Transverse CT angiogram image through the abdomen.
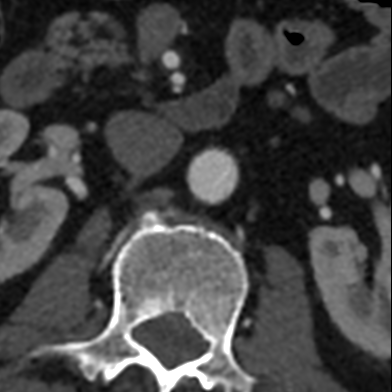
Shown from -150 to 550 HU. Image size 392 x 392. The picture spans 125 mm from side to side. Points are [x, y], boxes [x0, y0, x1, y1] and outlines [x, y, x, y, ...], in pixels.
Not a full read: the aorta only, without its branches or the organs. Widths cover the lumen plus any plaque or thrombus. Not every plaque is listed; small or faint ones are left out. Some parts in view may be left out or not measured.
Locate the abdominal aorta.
Outline [206, 152, 227, 156, 234, 167, 234, 184, 219, 199, 204, 199, 191, 188, 193, 162].
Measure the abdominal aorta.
Diameter about 15 mm.
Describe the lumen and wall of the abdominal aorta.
Patent lumen: about 280 HU.
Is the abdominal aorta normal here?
Single lumen, without aneurysm or stenosis.